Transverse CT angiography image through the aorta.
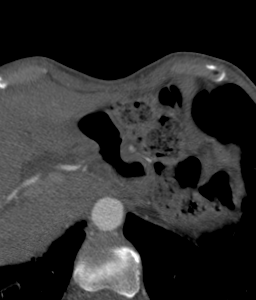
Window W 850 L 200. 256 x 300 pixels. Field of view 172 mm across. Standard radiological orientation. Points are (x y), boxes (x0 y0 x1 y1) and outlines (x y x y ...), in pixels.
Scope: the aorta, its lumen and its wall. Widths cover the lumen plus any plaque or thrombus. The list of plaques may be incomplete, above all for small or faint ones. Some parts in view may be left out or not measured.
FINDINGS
Aorta (92 198 122 229): not aneurysmal, dissected or narrowed, diameter about 21 mm. Contrast-filled lumen: about 300 HU.
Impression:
No aneurysm, dissection or stenosis here.